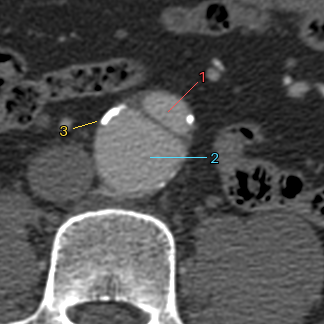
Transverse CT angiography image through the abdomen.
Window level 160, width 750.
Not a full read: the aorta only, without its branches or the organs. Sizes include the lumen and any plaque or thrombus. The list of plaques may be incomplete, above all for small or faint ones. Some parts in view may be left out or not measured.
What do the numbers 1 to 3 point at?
1. True lumen of the abdominal aorta.
2. False lumen of the abdominal aorta.
3. Wall calcification in the abdominal aorta.
Dissection of the abdominal aorta. Aortic wall calcification.